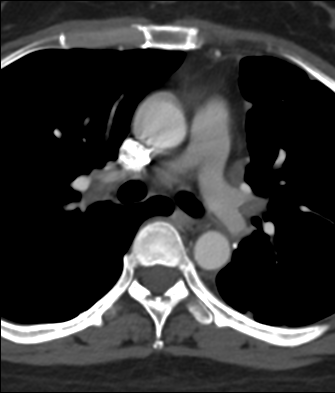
Transverse CT angiography image through the chest.
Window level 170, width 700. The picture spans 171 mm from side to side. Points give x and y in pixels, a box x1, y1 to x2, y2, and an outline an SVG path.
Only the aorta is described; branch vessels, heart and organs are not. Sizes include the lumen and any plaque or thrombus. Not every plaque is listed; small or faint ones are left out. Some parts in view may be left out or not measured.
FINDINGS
Ascending aorta outline M157 98H165L177 107L184 126L182 138L176 144L163 148H154L145 143L136 126L139 111L147 103Z: single lumen, without aneurysm or stenosis, diameter about 25 mm.
Descending thoracic aorta outline M207 233L220 234L228 244L227 257L213 268L203 266L197 259V243Z: unremarkable, 19 x 16 mm.
Conclusion:
No aneurysm, dissection or stenosis here.